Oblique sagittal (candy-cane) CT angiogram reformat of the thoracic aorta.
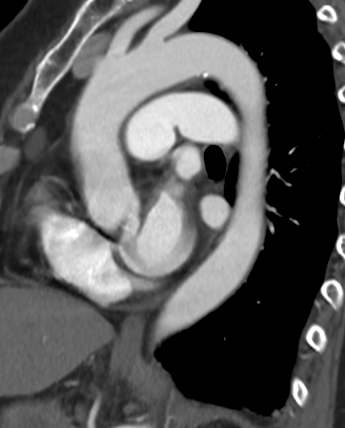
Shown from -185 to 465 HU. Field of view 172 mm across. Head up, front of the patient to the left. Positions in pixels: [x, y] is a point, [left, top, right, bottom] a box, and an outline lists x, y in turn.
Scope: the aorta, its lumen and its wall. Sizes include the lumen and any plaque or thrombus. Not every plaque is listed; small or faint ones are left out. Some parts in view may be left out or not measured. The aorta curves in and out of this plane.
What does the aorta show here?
Aorta from the ascending part to the descending thoracic part: outline [182, 36, 224, 41, 248, 60, 258, 79, 259, 226, 232, 288, 166, 330, 163, 319, 174, 296, 215, 254, 235, 220, 255, 114, 248, 120, 236, 91, 213, 73, 155, 88, 117, 124, 125, 180, 83, 179, 76, 116, 91, 79, 112, 56]
- finding: no aneurysm, dissection or stenosis
- size: greatest width here about 25 mm
- wall calcification: [205, 74]